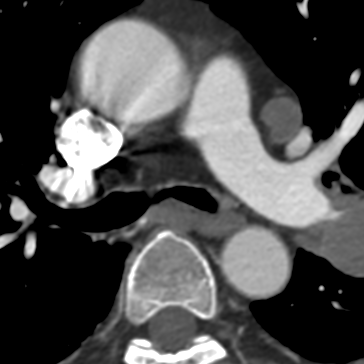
Transverse CT angiogram image through the chest.
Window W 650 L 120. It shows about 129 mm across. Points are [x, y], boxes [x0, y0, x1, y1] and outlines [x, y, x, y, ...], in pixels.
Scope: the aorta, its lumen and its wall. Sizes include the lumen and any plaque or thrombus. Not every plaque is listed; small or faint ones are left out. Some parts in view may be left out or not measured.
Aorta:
Ascending aorta [82, 22, 180, 121]: slightly wide (borderline), with no dissection or stenosis, 37 x 34 mm.
Descending thoracic aorta [224, 230, 286, 294]: not aneurysmal, dissected or narrowed, diameter about 22 mm.
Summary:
Borderline calibre of the ascending aorta.